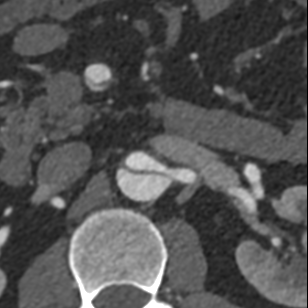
Transverse CT angiogram image through the abdomen.
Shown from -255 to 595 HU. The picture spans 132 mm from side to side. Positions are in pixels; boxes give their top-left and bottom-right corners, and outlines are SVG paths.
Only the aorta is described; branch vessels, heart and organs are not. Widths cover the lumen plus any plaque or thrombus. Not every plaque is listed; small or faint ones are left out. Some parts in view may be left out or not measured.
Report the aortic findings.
Abdominal aorta x1=117 y1=152 x2=165 y2=199: dissected, with a true and a false lumen, about 20 mm across. True lumen: (x=138, y=161), on the anterior side, about 410 HU. False lumen: outline M121 169L134 175H161L165 177V188L155 198H132L119 185L117 173Z, along the posterior wall, about 350 HU.